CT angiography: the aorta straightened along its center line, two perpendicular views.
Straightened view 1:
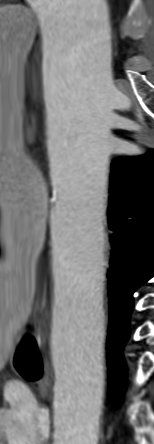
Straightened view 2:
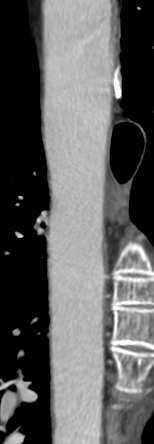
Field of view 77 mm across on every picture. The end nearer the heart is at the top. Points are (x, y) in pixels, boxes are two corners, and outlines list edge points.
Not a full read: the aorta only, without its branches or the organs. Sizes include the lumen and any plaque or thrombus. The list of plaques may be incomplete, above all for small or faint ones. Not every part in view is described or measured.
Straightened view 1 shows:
[{"segment": "aorta from the ascending part to the descending thoracic part", "location": "outline (26, 0) (105, 0) (111, 75) (132, 98) (124, 109) (116, 110) (120, 116) (110, 129) (107, 162) (101, 443) (53, 443) (54, 394) (48, 365) (52, 361) (54, 294) (49, 228) (53, 187) (46, 145) (42, 37)", "finding": "slightly wide in the ascending part (borderline), with no dissection or stenosis", "size": "greatest width here about 37 mm"}]
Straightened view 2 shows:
[{"segment": "aorta from the ascending part to the descending thoracic part", "location": "(43, 0)-(114, 443)", "finding": "not aneurysmal, dissected or narrowed", "size": "greatest width here about 34 mm"}]
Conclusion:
Borderline calibre of the ascending aorta.